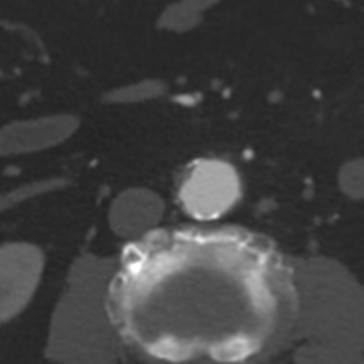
Axial CT angiography image of the abdomen.
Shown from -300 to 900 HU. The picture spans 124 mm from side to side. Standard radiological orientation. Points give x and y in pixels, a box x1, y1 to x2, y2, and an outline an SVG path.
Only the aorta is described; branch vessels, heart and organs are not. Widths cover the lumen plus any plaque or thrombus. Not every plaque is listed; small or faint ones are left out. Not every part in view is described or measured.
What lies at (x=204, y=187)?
Contrast-filled lumen of the abdominal aorta.
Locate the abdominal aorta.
x1=173 y1=158 x2=241 y2=221.
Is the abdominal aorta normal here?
Not aneurysmal, dissected or narrowed.
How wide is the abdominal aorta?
Measuring 24 by 22 mm.
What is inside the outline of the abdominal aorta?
Contrast-filled lumen: about 470 HU. Calcified plaque: (x=214, y=215), along the posterior wall.